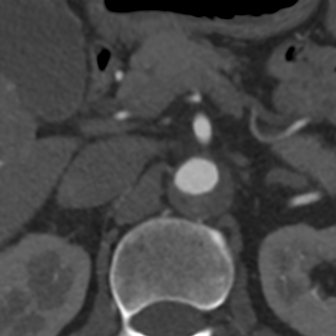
Axial CT angiography image of the abdomen.
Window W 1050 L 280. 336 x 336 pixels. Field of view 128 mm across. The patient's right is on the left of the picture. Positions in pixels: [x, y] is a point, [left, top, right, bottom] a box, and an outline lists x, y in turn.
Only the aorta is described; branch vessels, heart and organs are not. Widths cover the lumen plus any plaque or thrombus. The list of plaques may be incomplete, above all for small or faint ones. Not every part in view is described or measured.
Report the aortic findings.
Abdominal aorta: [168, 158, 234, 215]
- finding: dissected, with a true and a false lumen
- size: 26 x 22 mm
- true lumen: outline [191, 158, 206, 158, 215, 164, 218, 181, 209, 192, 184, 194, 173, 184, 175, 172], on the right anterior side
- false lumen: [214, 200], along the left posterior wall, near 50 HU